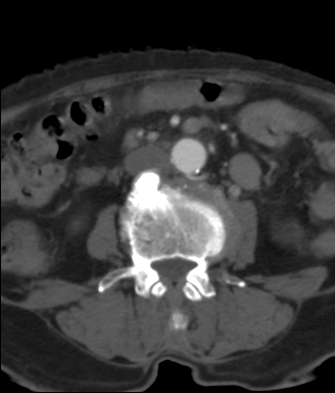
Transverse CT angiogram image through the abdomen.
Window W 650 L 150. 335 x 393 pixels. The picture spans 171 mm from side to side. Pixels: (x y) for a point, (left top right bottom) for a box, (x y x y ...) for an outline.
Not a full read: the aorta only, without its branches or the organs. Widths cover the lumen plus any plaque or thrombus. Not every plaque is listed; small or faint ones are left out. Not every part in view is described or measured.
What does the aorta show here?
Abdominal aorta outline (183 139 196 141 205 152 205 157 197 172 184 172 172 162 173 149): not aneurysmal, dissected or narrowed, 18 x 17 mm. Calcified plaque: (197 170), along the left posterior wall.